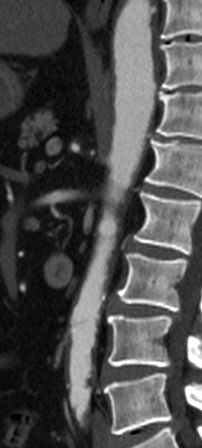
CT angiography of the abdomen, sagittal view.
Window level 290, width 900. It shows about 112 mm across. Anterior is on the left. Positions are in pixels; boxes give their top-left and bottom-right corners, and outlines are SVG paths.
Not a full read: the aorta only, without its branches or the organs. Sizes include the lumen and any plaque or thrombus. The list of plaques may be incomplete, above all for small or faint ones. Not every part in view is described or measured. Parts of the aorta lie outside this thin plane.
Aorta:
Aorta from the descending thoracic part to the abdominal part x1=110 y1=0 x2=154 y2=186: single lumen, without aneurysm or stenosis, greatest width here about 20 mm.
Abdominal aorta outline M102 240H111V246L104 263L105 277L100 286V293L105 295L97 309L94 342L89 351L90 369L88 377L84 379L88 399H71L72 389L67 385L71 381L74 339L69 331Z: not aneurysmal, dissected or narrowed, up to about 13 mm wide on this picture.
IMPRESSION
No aneurysm, dissection or stenosis here.